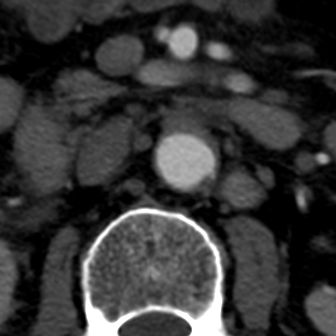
Transverse CT angiogram image through the abdomen.
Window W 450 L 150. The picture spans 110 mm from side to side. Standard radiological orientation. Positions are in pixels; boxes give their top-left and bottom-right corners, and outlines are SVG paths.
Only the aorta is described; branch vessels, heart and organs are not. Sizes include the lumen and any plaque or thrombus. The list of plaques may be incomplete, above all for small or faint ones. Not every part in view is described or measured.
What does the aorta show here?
Abdominal aorta outline M174 134L195 136L214 157V171L191 186H174L157 165V149Z: not aneurysmal, dissected or narrowed, measuring 19 by 17 mm. Patent lumen: about 230 HU.